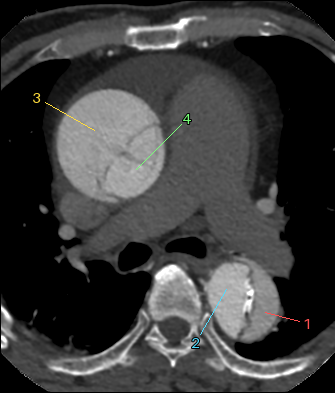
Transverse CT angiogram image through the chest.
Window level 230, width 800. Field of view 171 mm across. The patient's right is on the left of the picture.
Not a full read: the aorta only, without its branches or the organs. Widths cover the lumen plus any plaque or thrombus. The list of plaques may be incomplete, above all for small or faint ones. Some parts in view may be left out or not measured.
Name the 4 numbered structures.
1. False lumen of the descending aorta.
2. True lumen of the descending aorta.
3. False lumen of the ascending aorta.
4. True lumen of the ascending aorta.
Aneurysm with dissection of the ascending aorta. Dissection of the descending aorta. The ascending aorta is involved: Stanford type A. Calcified plaque.